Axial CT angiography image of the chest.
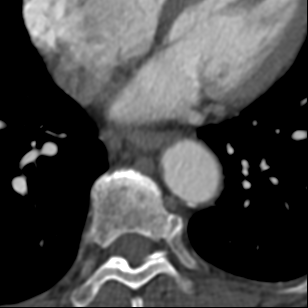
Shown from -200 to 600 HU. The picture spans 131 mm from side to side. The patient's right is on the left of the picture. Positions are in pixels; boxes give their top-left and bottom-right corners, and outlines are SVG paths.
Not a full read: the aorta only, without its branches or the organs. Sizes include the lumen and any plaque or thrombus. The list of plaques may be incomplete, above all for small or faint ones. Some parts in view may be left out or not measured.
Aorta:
Descending thoracic aorta x1=162 y1=140 x2=217 y2=206: not aneurysmal, dissected or narrowed, short axis about 22 mm (oblique cut).
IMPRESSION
No aneurysm, dissection or stenosis here.